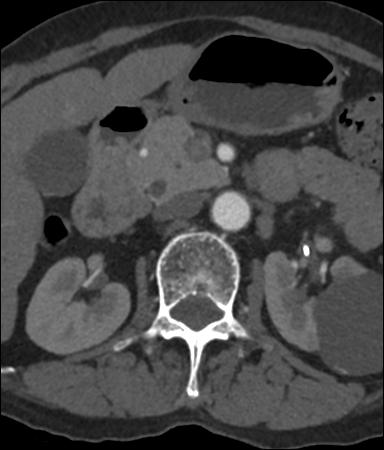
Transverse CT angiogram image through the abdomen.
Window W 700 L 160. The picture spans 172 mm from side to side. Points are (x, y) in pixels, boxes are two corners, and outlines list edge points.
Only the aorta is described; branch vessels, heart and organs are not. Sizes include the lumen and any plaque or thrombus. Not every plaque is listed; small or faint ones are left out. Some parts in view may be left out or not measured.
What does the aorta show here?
Abdominal aorta outline (224, 192) (236, 192) (248, 204) (249, 218) (242, 227) (222, 228) (213, 219) (213, 204): no aneurysm, dissection or stenosis, about 17 mm across.